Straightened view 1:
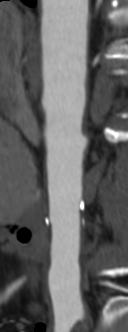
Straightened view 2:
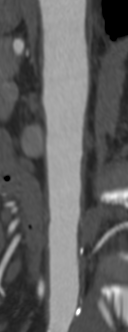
Straightened (curved planar) CT angiography reformats of the aorta in two planes at right angles.
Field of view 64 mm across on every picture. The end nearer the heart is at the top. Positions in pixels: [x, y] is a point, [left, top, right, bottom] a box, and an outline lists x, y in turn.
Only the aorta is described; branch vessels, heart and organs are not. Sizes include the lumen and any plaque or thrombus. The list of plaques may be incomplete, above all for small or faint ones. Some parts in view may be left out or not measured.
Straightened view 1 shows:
Aorta from the diaphragm to the abdominal part [41, 0, 88, 331]: not aneurysmal, dissected or narrowed, greatest width here about 22 mm. Non-calcified plaque or thrombus: [50, 309], about 40 HU. Calcified plaque: [47, 221]; [82, 206].
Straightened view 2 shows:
Aorta from the diaphragm to the abdominal part [39, 0, 88, 331]: no aneurysm, dissection or stenosis, greatest width here about 22 mm. Calcified plaque: [78, 311].
IMPRESSION
No aneurysm, dissection or stenosis here. Atherosclerosis, with calcified and non-calcified wall material.